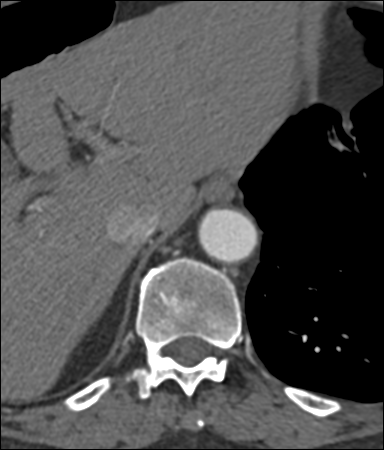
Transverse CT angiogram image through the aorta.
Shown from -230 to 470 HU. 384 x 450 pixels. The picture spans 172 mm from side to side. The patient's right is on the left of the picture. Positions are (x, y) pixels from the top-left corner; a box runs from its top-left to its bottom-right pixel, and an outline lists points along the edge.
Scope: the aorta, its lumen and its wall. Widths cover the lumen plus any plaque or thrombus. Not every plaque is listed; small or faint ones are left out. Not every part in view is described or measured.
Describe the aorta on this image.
Aorta (201, 210)-(255, 260): single lumen, without aneurysm or stenosis, 25 x 22 mm.